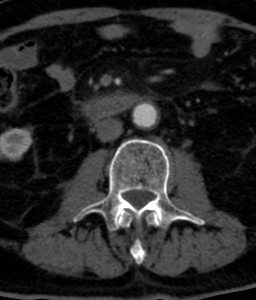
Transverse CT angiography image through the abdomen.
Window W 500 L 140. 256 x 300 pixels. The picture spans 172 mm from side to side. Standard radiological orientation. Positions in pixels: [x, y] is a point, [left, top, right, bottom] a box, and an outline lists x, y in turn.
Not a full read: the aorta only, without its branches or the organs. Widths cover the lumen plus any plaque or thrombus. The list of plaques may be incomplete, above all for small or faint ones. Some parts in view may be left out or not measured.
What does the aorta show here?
Abdominal aorta outline [140, 105, 149, 105, 153, 108, 155, 117, 151, 124, 143, 125, 135, 121, 134, 112]: single lumen, without aneurysm or stenosis, 15 x 14 mm.